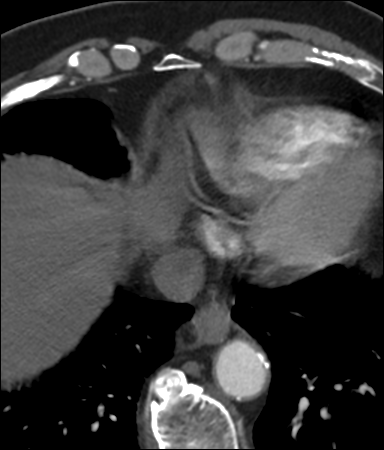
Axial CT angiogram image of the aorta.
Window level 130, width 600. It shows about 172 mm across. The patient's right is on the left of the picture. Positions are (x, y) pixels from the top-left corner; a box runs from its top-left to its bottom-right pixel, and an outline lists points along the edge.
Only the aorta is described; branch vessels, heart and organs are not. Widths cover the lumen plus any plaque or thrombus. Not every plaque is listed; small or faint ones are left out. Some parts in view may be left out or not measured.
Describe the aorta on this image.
Aorta (213, 341)-(272, 399): single lumen, without aneurysm or stenosis, 27 x 26 mm. Patent lumen: (240, 371), about 270 HU. Non-calcified plaque or thrombus: outline (246, 341) (260, 345) (272, 363) (272, 375) (264, 389) (261, 389) (261, 384) (264, 381) (264, 366) (267, 362) (261, 361) (258, 357) (261, 353) (249, 347), on the left side, about 90 HU.